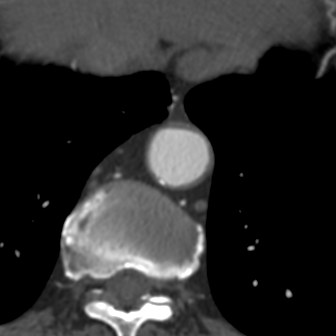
Axial CT angiogram image of the aorta.
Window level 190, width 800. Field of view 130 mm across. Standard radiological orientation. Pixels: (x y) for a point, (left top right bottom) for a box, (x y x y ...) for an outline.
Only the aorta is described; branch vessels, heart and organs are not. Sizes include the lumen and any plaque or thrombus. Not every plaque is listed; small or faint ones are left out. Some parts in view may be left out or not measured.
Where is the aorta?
(145 123 208 187).
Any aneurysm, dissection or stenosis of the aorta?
Not aneurysmal, dissected or narrowed.
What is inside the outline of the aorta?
Patent lumen: about 360 HU.
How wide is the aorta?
About 25 mm across.